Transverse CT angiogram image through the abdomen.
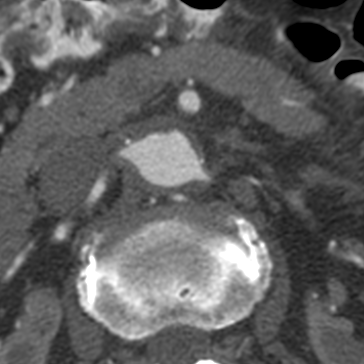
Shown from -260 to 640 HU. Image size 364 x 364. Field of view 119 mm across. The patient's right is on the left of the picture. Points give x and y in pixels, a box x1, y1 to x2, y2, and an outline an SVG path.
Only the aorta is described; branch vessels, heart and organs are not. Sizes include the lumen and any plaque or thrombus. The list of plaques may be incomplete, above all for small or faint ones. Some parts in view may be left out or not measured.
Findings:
Abdominal aorta x1=127 y1=134 x2=200 y2=184: no aneurysm, dissection or stenosis, short axis about 16 mm (oblique cut).
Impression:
No aneurysm, dissection or stenosis here.